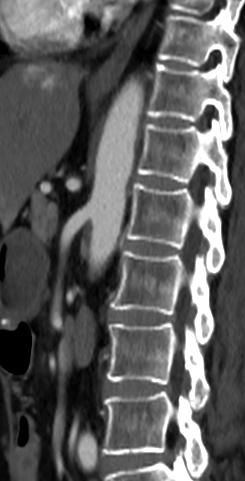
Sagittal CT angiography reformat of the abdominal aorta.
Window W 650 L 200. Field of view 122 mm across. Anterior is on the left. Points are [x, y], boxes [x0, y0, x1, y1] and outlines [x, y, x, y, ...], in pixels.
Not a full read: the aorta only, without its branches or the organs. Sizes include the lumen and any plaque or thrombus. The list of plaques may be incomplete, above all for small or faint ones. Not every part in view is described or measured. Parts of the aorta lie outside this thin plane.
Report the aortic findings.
Aorta from the diaphragm to the abdominal part outline [128, 85, 136, 85, 140, 90, 140, 105, 136, 117, 135, 137, 132, 142, 131, 173, 124, 184, 119, 230, 113, 247, 100, 262, 95, 262, 91, 250, 94, 225, 88, 209, 96, 185, 98, 150, 108, 118, 124, 90, 128, 89]: single lumen, without aneurysm or stenosis, greatest width here about 17 mm.